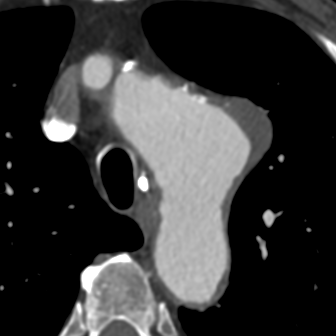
Axial CT angiogram image of the upper chest.
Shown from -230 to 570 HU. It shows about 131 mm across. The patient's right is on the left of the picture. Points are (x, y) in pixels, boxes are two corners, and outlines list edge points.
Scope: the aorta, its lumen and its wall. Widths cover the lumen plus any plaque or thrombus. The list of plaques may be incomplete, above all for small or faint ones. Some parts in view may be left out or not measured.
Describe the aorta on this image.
Aortic arch outline (103, 53) (117, 54) (148, 70) (183, 80) (196, 92) (224, 101) (251, 102) (269, 118) (267, 144) (243, 176) (231, 205) (228, 282) (215, 297) (200, 304) (179, 304) (165, 292) (150, 242) (150, 197) (134, 183) (131, 147) (102, 105) (86, 91) (84, 62): aneurysmal dilatation, seen along its length, about 46 mm in width. Lumen: outline (131, 71) (145, 75) (151, 83) (161, 77) (174, 89) (181, 87) (181, 97) (194, 105) (220, 107) (236, 121) (250, 144) (245, 164) (221, 204) (226, 269) (210, 299) (203, 302) (180, 300) (156, 270) (162, 189) (112, 117) (110, 99) (115, 80) (121, 72), near 340 HU. Non-calcified plaque or thrombus: outline (108, 53) (127, 59) (119, 65) (119, 74) (114, 80) (109, 99) (110, 117) (87, 91) (89, 88) (99, 90) (110, 81) (114, 70); outline (239, 175) (242, 177) (231, 205) (227, 242) (223, 231) (222, 204) (234, 178); outline (207, 95) (219, 97) (225, 102) (243, 99) (257, 106) (262, 115) (266, 114) (269, 118) (270, 136) (267, 144) (245, 174) (242, 170) (251, 151) (249, 138) (234, 118) (220, 106) (206, 101). Wall calcification: (127, 66); (142, 182).